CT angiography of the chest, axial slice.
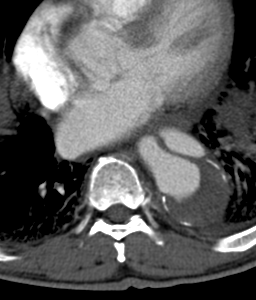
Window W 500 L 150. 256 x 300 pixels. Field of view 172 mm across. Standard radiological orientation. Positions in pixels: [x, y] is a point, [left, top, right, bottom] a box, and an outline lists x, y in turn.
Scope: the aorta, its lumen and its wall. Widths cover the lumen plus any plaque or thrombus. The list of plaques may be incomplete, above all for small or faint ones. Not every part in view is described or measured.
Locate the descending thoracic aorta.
Outline [163, 130, 176, 130, 197, 142, 202, 148, 204, 155, 216, 163, 225, 175, 227, 187, 226, 201, 220, 213, 212, 220, 199, 225, 184, 225, 173, 218, 166, 210, 156, 178, 145, 166, 139, 151, 139, 143, 143, 138, 157, 135].
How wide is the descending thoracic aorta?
Short axis about 45 mm (oblique cut).
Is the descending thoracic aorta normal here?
Dissection.
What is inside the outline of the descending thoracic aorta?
True lumen: outline [166, 130, 176, 130, 191, 138, 199, 144, 203, 150, 203, 154, 194, 156, 173, 150, 166, 144, 164, 137, 161, 135, 161, 132], near 240 HU. False lumen: outline [150, 136, 153, 137, 156, 144, 165, 153, 177, 156, 196, 166, 199, 179, 198, 185, 193, 191, 177, 198, 168, 192, 160, 190, 154, 173, 151, 170, 152, 168, 139, 151, 139, 143, 141, 140], near 240 HU. Non-calcified wall material: outline [158, 134, 172, 151, 202, 156, 220, 171, 227, 197, 222, 210, 212, 220, 192, 225, 190, 220, 178, 221, 168, 213, 164, 194, 177, 199, 190, 194, 199, 185, 200, 175, 194, 163, 160, 148, 154, 138], on the left posterior side. Wall calcification: [163, 199], along the right posterior wall.